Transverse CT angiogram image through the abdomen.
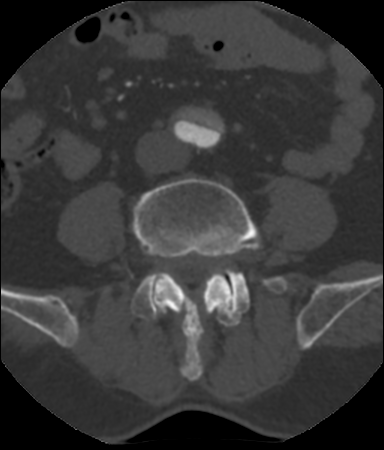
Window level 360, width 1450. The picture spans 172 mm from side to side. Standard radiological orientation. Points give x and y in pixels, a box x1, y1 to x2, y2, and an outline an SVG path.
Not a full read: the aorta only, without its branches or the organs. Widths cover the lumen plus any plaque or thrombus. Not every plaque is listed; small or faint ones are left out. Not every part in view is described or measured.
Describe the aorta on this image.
Abdominal aorta outline M183 104L206 105L219 115L224 125V135L215 147L201 149L188 146L173 134L170 127L171 113Z: dissected, with a true and a false lumen, measuring 26 by 20 mm. True lumen: outline M180 120L219 132L218 140L212 146L199 147L178 138L174 132V125Z, on the posterior side, near 560 HU. False lumen: (x=202, y=115), on the anterior side, near 150 HU.